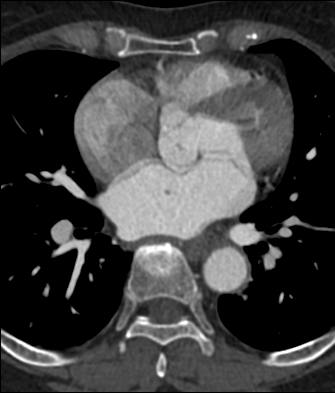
CT angiogram of the chest, axial slice.
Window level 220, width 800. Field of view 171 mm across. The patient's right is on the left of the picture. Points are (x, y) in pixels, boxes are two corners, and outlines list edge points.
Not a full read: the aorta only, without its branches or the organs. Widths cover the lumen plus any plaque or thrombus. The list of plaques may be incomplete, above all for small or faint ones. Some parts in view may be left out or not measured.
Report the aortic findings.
Descending aorta (204, 248)-(245, 291): single lumen, without aneurysm or stenosis, 23 x 22 mm. Lumen: about 370 HU.